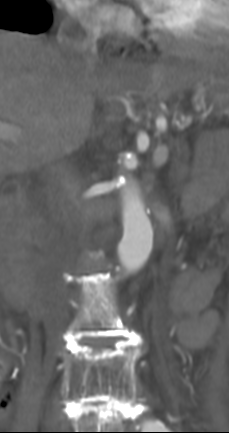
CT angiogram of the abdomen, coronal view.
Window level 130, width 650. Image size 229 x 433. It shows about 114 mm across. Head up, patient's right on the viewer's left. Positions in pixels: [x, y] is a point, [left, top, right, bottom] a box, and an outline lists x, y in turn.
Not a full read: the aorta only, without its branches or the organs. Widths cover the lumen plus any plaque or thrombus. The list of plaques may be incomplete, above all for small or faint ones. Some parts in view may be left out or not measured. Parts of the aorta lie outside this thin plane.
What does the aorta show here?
Abdominal aorta: [119, 189, 152, 268]
- finding: not aneurysmal, dissected or narrowed
- size: up to about 15 mm wide on this picture